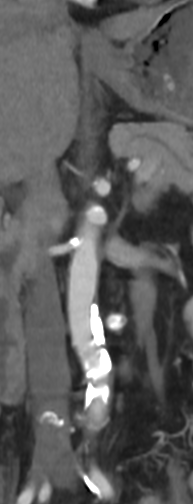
Coronal CT angiography reformat of the abdominal aorta.
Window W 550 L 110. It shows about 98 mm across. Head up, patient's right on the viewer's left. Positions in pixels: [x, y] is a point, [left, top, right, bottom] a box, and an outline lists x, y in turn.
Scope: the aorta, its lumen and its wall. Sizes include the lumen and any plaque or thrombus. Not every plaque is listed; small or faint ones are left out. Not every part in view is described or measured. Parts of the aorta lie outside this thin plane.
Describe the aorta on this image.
Abdominal aorta: outline [85, 233, 92, 233, 96, 267, 91, 302, 97, 308, 104, 338, 102, 346, 109, 363, 105, 376, 109, 393, 100, 415, 95, 415, 87, 406, 88, 378, 75, 344, 71, 317, 72, 266, 77, 252, 74, 247, 77, 239]
- finding: single lumen, without aneurysm or stenosis
- size: greatest width here about 15 mm
- calcified plaque: [76, 241]; [90, 373]; [90, 392]; [99, 338]; [105, 396]; [106, 360]